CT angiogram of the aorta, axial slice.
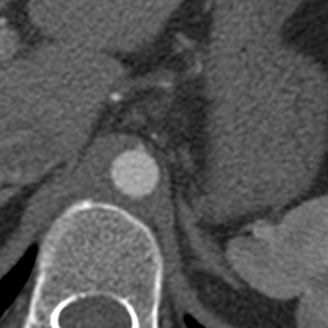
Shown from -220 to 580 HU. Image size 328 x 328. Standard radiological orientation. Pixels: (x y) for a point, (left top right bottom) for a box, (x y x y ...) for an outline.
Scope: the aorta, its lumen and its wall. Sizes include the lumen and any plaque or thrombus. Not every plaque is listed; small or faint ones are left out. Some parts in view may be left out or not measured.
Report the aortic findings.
Aorta (111 148 158 198): no aneurysm, dissection or stenosis.